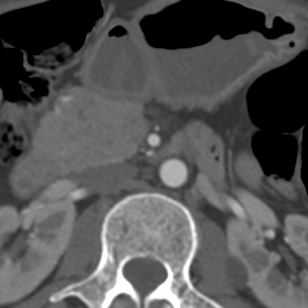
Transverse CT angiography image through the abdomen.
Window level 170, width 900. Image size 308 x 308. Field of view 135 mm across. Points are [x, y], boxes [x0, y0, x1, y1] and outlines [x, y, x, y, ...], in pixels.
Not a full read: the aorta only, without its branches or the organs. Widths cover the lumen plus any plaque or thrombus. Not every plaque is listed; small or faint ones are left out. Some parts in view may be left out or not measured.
Findings:
Abdominal aorta [161, 160, 186, 185]: single lumen, without aneurysm or stenosis, about 11 mm across. Contrast-filled lumen: near 340 HU.
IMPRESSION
No aneurysm, dissection or stenosis here.